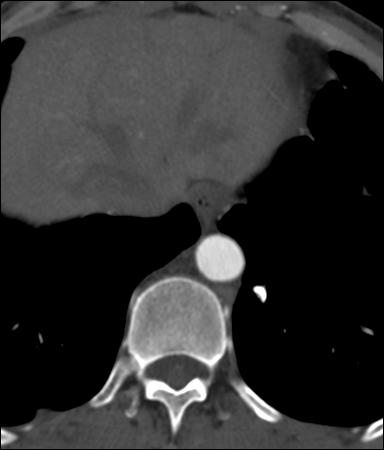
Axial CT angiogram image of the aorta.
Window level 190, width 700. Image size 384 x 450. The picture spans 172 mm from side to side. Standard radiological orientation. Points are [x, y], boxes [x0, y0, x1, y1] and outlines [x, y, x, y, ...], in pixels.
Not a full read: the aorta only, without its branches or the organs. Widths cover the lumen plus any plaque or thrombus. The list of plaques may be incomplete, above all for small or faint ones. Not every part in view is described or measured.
Aorta:
Aorta [197, 236, 242, 279]: not aneurysmal, dissected or narrowed, about 21 mm across.
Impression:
No aneurysm, dissection or stenosis here.